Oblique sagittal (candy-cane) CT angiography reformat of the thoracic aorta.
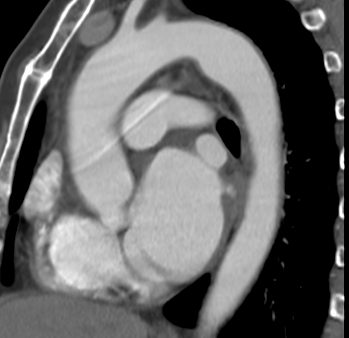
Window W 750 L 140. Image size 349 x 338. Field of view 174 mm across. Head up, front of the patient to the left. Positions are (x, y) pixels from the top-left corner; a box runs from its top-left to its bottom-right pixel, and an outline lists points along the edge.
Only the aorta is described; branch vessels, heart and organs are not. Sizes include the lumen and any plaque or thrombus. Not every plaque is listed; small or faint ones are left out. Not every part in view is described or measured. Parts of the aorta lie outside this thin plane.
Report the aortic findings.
Aorta from the ascending part to the descending thoracic part (67, 22)-(285, 323): no aneurysm, dissection or stenosis, only partly in this plane.